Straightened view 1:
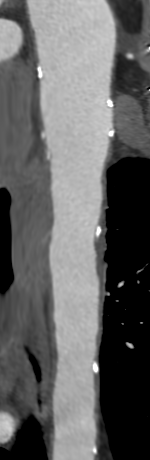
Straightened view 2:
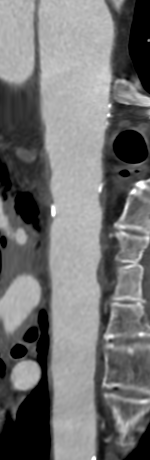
CT angiography: the aorta straightened along its center line, two perpendicular views.
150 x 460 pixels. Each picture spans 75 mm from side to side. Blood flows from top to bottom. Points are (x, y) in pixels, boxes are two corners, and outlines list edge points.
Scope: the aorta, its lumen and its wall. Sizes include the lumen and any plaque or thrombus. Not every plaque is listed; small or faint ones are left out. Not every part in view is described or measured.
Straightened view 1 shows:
Aorta from the ascending part to the descending thoracic part outline (45, 0) (104, 0) (115, 26) (108, 86) (112, 125) (118, 128) (102, 163) (97, 221) (104, 268) (93, 355) (95, 459) (53, 458) (59, 362) (50, 317) (53, 180) (36, 78) (37, 37) (26, 13): wider than usual in the arch, up to about 39 mm wide on this picture. Non-calcified plaque or thrombus: (98, 248). Calcified plaque: (40, 74); (94, 450); (95, 367); (98, 230); (110, 103); (111, 133).
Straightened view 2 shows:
Aorta from the ascending part to the descending thoracic part outline (40, 0) (104, 0) (112, 20) (108, 95) (112, 107) (103, 133) (103, 183) (97, 198) (99, 234) (106, 237) (106, 249) (98, 298) (100, 324) (95, 346) (99, 349) (94, 351) (92, 377) (96, 459) (54, 458) (53, 280) (48, 269) (53, 194) (41, 109): wider than usual in the arch, up to about 37 mm wide on this picture. Non-calcified plaque or thrombus: (100, 272); (102, 244). Calcified plaque: (53, 212); (99, 189); (109, 105).
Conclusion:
Mild dilatation of the aortic arch. Atherosclerosis, with calcified and non-calcified wall material.